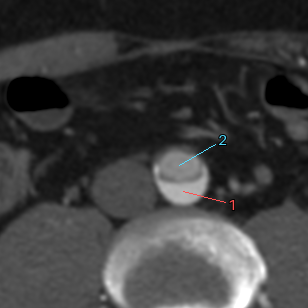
CT angiography of the abdomen, axial slice.
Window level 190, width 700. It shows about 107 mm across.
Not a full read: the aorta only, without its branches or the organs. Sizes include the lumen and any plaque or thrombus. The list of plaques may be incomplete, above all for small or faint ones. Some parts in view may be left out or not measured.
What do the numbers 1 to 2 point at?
1. False lumen of the abdominal aorta.
2. True lumen of the abdominal aorta.
Dissection of the abdominal aorta.